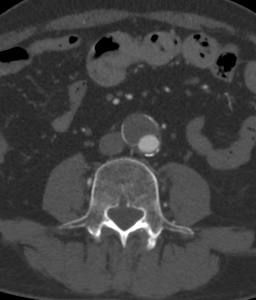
Axial CT angiogram image of the abdomen.
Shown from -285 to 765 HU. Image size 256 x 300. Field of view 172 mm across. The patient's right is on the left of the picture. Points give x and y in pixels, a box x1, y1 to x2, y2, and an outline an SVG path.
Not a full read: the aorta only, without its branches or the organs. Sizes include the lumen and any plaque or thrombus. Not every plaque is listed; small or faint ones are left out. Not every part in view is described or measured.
Findings:
Abdominal aorta x1=122 y1=113 x2=158 y2=155: dissected, with a true and a false lumen, measuring 30 by 23 mm. True lumen: outline M147 135L154 136L158 141V147L148 152L141 150L138 146L140 139Z, on the left posterior side, about 370 HU. False lumen: outline M137 113H143V116L147 118L150 125H156L157 133L155 136L152 134L144 135L139 139L137 146H134L128 142L125 137L124 124L130 116Z, along the right anterior wall, near 30 HU. Wall calcification: (x=151, y=154), on the left posterior side.
Conclusion:
Dissection of the abdominal aorta. Calcified plaque.